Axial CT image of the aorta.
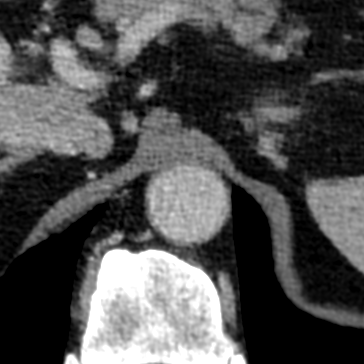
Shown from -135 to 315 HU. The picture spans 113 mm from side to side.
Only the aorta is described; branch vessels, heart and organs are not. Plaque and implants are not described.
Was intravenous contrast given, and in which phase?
Contrast-enhanced, venous phase. Attenuation in the aorta is near 170 HU.